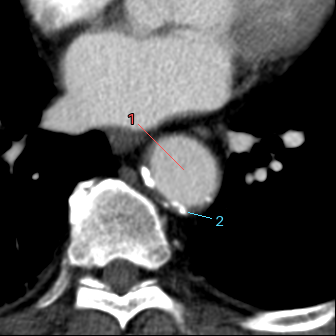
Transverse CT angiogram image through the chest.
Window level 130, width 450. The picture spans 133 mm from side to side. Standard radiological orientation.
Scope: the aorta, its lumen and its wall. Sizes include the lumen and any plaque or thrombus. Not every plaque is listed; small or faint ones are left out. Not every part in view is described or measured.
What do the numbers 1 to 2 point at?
1. Patent lumen of the descending thoracic aorta.
2. Wall calcification in the descending thoracic aorta.
No aneurysm, dissection or stenosis here. Calcified plaque.